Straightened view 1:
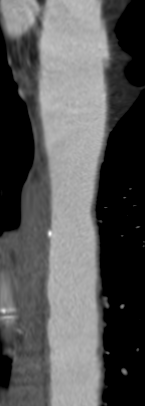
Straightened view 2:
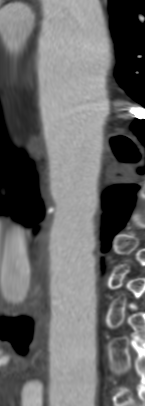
CT angiogram: the aorta straightened along its center line, two perpendicular views.
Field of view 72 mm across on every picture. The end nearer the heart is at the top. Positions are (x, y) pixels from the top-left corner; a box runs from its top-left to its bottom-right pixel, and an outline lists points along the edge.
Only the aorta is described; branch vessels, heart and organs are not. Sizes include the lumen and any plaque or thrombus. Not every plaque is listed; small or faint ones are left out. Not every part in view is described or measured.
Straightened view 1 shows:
Aorta from the ascending part to the descending thoracic part (39, 0)-(112, 405): single lumen, without aneurysm or stenosis, up to about 34 mm wide on this picture. Non-calcified plaque or thrombus: (95, 201); (95, 220); (108, 102). Wall calcification: (50, 233).
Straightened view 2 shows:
Aorta from the ascending part to the descending thoracic part (37, 0)-(115, 405): borderline in width in the ascending part, below aneurysm size; no dissection or stenosis, up to about 35 mm wide on this picture. Non-calcified plaque or thrombus: (47, 176); (97, 250). Wall calcification: (51, 210).
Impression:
Borderline calibre of the ascending aorta. Atherosclerosis, with calcified and non-calcified wall material.